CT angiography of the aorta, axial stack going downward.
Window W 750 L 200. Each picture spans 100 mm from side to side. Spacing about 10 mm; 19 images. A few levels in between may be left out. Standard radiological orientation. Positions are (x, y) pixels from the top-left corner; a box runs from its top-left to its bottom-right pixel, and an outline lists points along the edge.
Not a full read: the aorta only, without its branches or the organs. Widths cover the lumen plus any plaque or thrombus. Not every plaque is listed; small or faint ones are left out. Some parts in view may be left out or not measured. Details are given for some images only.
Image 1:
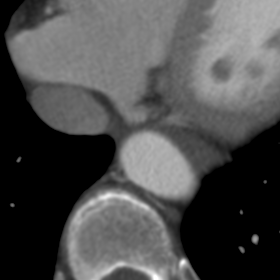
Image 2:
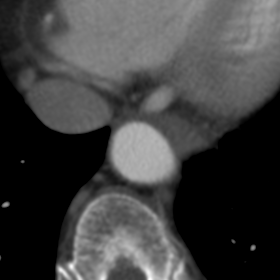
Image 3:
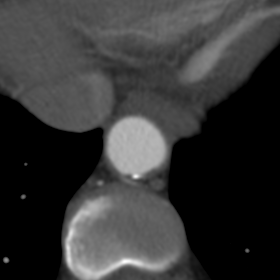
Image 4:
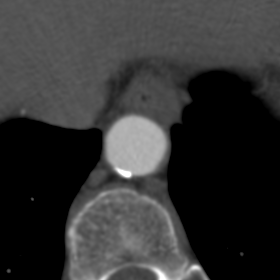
Image 2. Descending aorta outline (127, 123) (146, 123) (165, 138) (173, 154) (173, 168) (166, 177) (152, 182) (131, 180) (114, 165) (114, 136): not aneurysmal, dissected or narrowed, 24 x 20 mm.
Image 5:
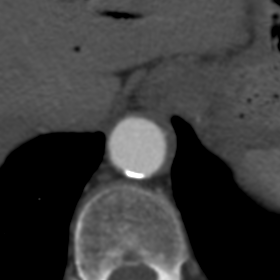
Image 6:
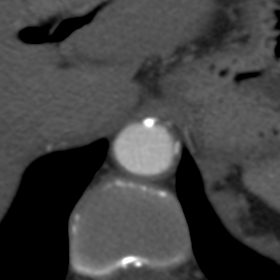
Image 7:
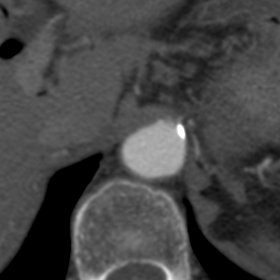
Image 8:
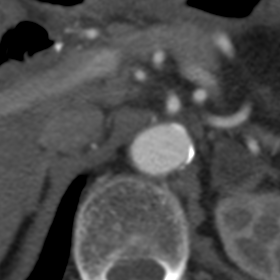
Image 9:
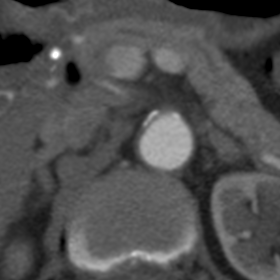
Image 5. Aorta outline (134, 114) (157, 117) (171, 137) (171, 155) (167, 165) (159, 173) (145, 178) (126, 175) (110, 157) (112, 131): no aneurysm, dissection or stenosis, diameter about 23 mm. Contrast-filled lumen: (138, 143). Non-calcified plaque or thrombus: (164, 130), along the left anterior wall. Calcified plaque: (131, 174), on the posterior side.
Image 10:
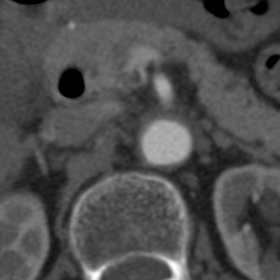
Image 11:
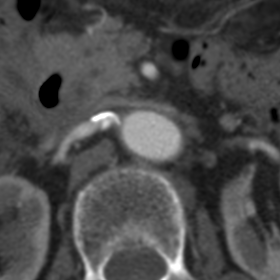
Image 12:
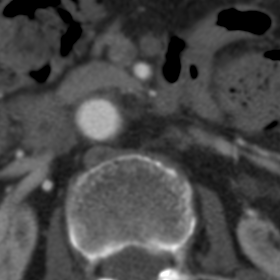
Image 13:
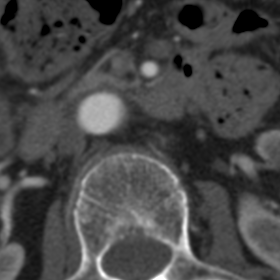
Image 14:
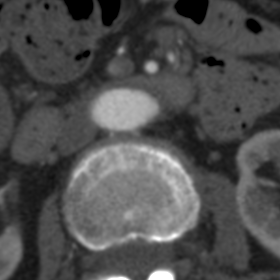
Image 11. Aorta outline (133, 112) (154, 112) (177, 128) (180, 143) (168, 158) (154, 160) (140, 156) (125, 142) (123, 120): single lumen, without aneurysm or stenosis, short axis about 16 mm (oblique cut).
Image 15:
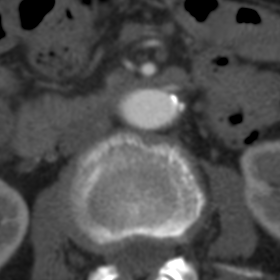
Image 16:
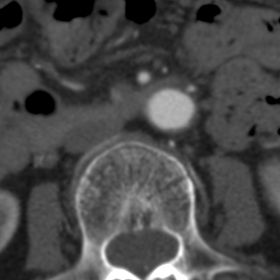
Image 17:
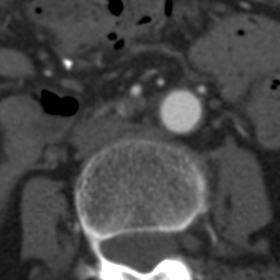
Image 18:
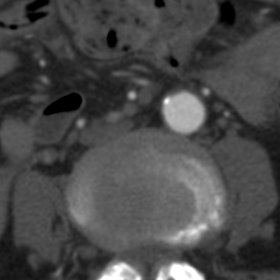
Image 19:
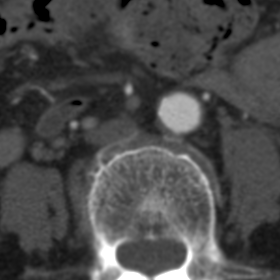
Image 19. Abdominal aorta outline (165, 93) (184, 93) (199, 105) (199, 122) (191, 130) (174, 131) (163, 122) (159, 116) (159, 101): no aneurysm, dissection or stenosis, 16 x 14 mm.
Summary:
No aneurysm, dissection or stenosis on these images. Atherosclerosis, with calcified and non-calcified wall material.